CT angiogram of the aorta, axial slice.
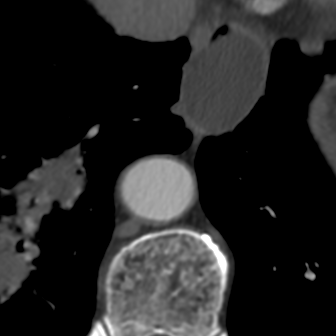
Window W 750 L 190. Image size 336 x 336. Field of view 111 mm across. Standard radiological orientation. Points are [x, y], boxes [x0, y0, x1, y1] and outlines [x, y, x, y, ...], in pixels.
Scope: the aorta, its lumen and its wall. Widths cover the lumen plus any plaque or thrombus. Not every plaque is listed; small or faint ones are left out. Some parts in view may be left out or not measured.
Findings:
Aorta [121, 159, 193, 220]: no aneurysm, dissection or stenosis, 24 x 20 mm.
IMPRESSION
No aneurysm, dissection or stenosis here.